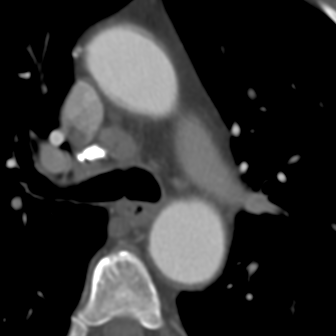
Axial CT angiogram image of the chest.
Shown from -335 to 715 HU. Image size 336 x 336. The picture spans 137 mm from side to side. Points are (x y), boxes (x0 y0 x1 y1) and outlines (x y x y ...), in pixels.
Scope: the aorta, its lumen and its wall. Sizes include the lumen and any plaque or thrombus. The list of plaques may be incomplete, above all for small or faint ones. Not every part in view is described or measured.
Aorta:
Ascending aorta (87 27 176 115): single lumen, without aneurysm or stenosis, short axis about 29 mm (oblique cut).
Descending thoracic aorta (148 201 224 283): mildly dilated, measuring 34 by 31 mm. Lumen: about 390 HU.
Conclusion:
Mild dilatation of the descending thoracic aorta.